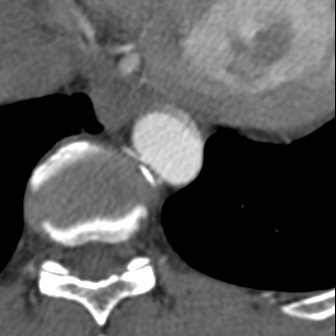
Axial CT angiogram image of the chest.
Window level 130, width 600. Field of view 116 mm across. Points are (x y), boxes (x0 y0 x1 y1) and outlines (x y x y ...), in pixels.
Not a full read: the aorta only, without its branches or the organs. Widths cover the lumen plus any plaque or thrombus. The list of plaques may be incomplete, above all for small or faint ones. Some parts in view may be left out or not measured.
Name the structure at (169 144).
Patent lumen of the descending thoracic aorta.
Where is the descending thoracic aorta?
(133 106 203 183).
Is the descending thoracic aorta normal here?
No aneurysm, dissection or stenosis.
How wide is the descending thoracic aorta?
28 x 24 mm.
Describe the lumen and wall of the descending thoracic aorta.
Patent lumen: about 310 HU.